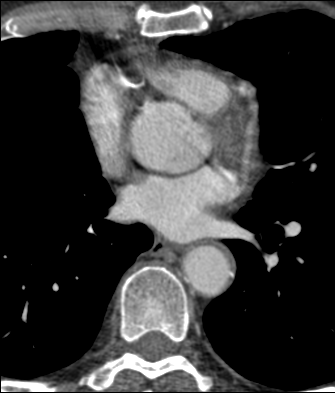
Transverse CT angiogram image through the chest.
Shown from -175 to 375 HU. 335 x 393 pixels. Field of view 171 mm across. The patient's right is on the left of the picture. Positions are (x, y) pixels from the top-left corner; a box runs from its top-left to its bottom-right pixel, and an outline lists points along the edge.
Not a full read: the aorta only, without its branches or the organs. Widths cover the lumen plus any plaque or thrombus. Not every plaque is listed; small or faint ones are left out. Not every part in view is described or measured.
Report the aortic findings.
Proximal ascending aorta outline (147, 102) (177, 103) (188, 110) (190, 118) (203, 128) (209, 138) (210, 148) (196, 165) (183, 171) (172, 172) (152, 168) (138, 158) (132, 143) (132, 124) (140, 113) (140, 106): slightly wide (borderline), with no dissection or stenosis, diameter about 38 mm.
Descending thoracic aorta outline (200, 240) (218, 241) (231, 254) (232, 275) (214, 294) (196, 289) (185, 281) (183, 275) (183, 255) (194, 242): no aneurysm, dissection or stenosis, diameter about 27 mm. Lumen: outline (201, 246) (211, 246) (218, 250) (226, 260) (230, 271) (222, 286) (214, 294) (196, 289) (188, 281) (189, 277) (185, 270) (184, 261) (187, 256). Non-calcified wall material: (222, 249), along the left anterior wall.